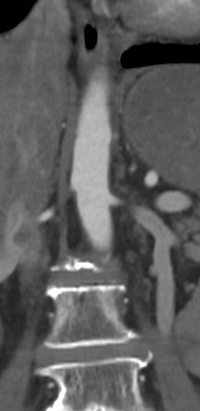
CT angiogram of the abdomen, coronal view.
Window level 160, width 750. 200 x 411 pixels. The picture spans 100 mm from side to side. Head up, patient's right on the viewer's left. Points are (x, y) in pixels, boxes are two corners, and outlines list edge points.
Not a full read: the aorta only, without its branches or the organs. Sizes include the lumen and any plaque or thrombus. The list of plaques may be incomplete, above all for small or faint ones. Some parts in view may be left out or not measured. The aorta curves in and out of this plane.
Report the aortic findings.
Aorta from the diaphragm to the abdominal part (71, 82)-(111, 246): not aneurysmal, dissected or narrowed, up to about 18 mm wide on this picture.